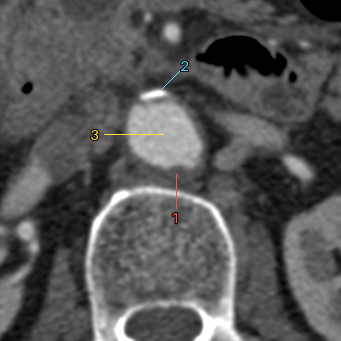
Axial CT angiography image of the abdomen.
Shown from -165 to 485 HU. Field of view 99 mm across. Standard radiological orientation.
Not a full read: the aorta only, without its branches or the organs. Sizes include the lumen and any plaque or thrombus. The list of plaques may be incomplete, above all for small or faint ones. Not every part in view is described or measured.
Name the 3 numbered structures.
1. Non-calcified wall material in the abdominal aorta.
2. Wall calcification in the abdominal aorta.
3. Lumen of the abdominal aorta.
No aneurysm, dissection or stenosis here. Calcified plaque and non-calcified plaque or thrombus.